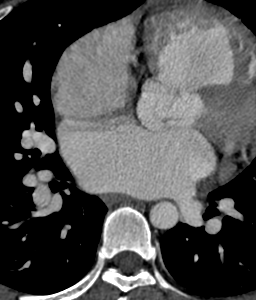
CT angiography of the chest, axial slice.
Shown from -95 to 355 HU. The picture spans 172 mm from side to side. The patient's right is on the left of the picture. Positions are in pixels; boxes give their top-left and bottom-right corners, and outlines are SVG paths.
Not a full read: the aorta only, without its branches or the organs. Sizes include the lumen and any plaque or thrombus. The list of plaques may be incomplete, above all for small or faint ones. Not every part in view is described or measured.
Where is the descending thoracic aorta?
Outline M161 202L170 203L177 212L176 221L169 227H159L151 221L152 209Z.
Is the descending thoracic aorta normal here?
Unremarkable.
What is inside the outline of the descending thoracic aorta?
Contrast-filled lumen: near 200 HU.
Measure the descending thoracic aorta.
Diameter about 18 mm.